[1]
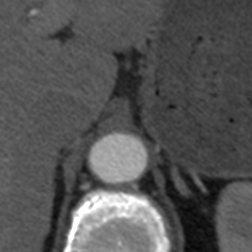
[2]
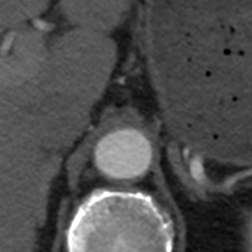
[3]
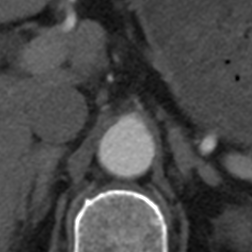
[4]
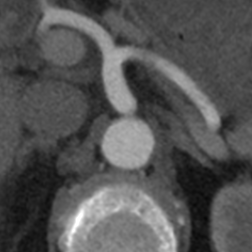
CT angiogram of the aorta, axial stack going downward.
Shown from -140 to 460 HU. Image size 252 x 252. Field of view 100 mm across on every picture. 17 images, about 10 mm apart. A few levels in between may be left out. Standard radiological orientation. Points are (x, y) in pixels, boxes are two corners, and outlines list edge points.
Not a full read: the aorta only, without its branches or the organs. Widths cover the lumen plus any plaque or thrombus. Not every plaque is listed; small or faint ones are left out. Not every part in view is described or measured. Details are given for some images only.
Image 4. Aorta outline (121, 118) (140, 119) (152, 131) (154, 146) (149, 158) (141, 166) (123, 166) (109, 160) (102, 151) (102, 137) (106, 129): single lumen, without aneurysm or stenosis, measuring 21 by 20 mm.
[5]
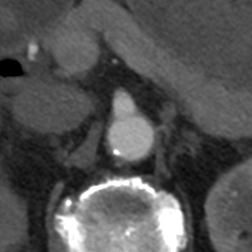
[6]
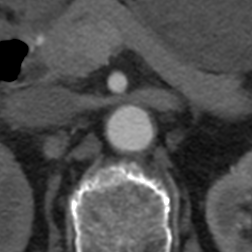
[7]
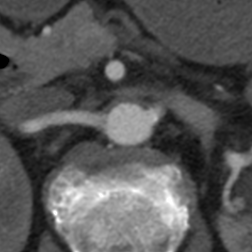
Image 7. Aorta outline (123, 97) (138, 99) (157, 111) (157, 120) (149, 135) (138, 144) (118, 144) (102, 126) (102, 115) (113, 102): single lumen, without aneurysm or stenosis, about 20 mm across. Non-calcified plaque or thrombus: (132, 100), on the anterior side.
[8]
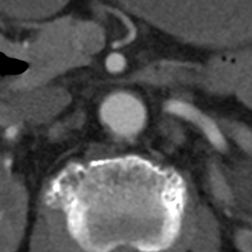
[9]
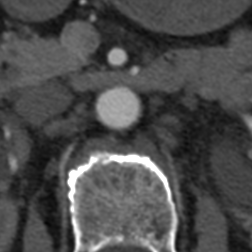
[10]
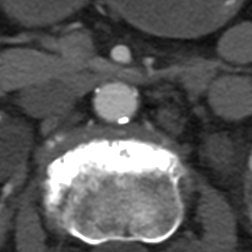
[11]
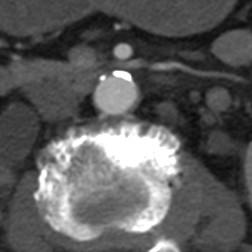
Image 11. Abdominal aorta outline (111, 70) (130, 74) (139, 88) (137, 103) (125, 115) (104, 113) (94, 101) (96, 82): no aneurysm, dissection or stenosis, measuring 18 by 18 mm. Patent lumen: (115, 97). Wall calcification: (102, 79), along the right anterior wall; (125, 75), on the left anterior side.
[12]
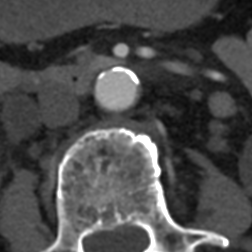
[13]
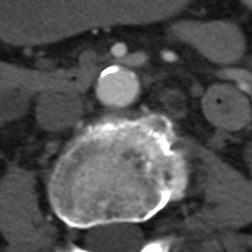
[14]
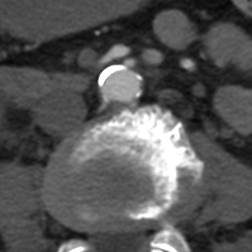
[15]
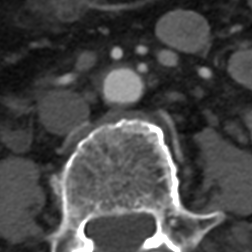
Image 15. Abdominal aorta outline (118, 65) (135, 70) (144, 85) (142, 96) (128, 108) (109, 106) (99, 91) (102, 76): single lumen, without aneurysm or stenosis, diameter about 18 mm. Patent lumen: (123, 85). Non-calcified plaque or thrombus: (114, 103), on the posterior side.
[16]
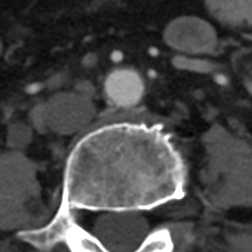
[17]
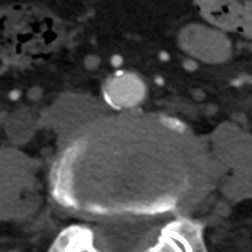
Image 17. Abdominal aorta outline (115, 70) (125, 70) (142, 81) (144, 96) (135, 105) (113, 108) (102, 101) (104, 81): not aneurysmal, dissected or narrowed, diameter about 16 mm. Patent lumen: (126, 89). Wall calcification: (107, 98), along the right posterior wall; (119, 73), along the anterior wall.
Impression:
No aneurysm, dissection or stenosis on these images. Atherosclerosis, with calcified plaque and non-calcified plaque or thrombus.